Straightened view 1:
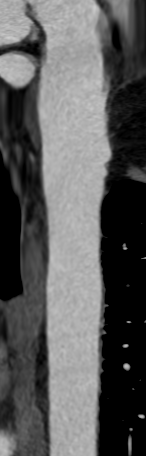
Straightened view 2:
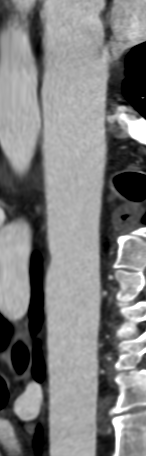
CT angiogram: the aorta straightened along its center line, two perpendicular views.
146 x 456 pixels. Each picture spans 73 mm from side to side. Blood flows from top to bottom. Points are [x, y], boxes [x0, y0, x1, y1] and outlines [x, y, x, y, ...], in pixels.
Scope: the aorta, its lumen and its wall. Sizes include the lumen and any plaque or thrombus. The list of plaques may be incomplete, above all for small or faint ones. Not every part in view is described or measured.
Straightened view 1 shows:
Aorta from the ascending part to the descending thoracic part: [36, 0, 110, 455]
- finding: not aneurysmal, dissected or narrowed
- size: greatest width here about 32 mm
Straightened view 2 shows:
Aorta from the ascending part to the descending thoracic part: [42, 0, 107, 455]
- finding: single lumen, without aneurysm or stenosis
- size: up to about 31 mm wide on this picture
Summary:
No aneurysm, dissection or stenosis here.